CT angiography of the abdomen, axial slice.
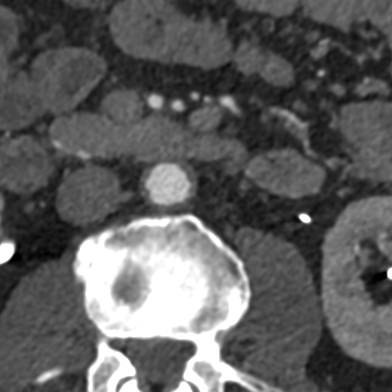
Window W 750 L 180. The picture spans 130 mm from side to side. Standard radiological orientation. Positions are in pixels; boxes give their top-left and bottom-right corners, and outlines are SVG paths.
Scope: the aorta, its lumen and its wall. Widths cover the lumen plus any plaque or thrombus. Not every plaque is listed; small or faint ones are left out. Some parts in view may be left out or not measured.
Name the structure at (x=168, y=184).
Patent lumen of the abdominal aorta.
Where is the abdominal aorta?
x1=147 y1=164 x2=188 y2=203.
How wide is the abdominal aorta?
Diameter about 14 mm.
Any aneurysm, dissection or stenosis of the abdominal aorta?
Not aneurysmal, dissected or narrowed.
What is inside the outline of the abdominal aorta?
Patent lumen: about 360 HU.